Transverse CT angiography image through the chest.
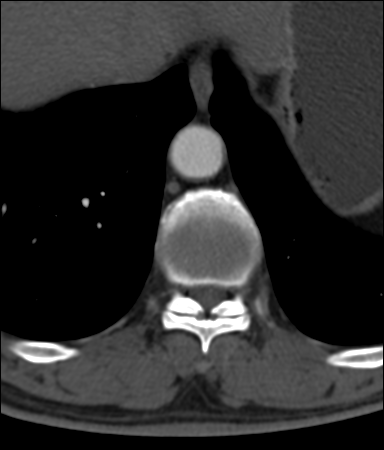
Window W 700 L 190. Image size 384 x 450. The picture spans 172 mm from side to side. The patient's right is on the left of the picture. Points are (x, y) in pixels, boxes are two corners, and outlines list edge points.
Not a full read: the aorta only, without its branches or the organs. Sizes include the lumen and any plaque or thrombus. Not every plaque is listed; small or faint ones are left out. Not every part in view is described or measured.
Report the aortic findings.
Descending thoracic aorta outline (187, 128) (207, 129) (224, 144) (224, 167) (212, 179) (189, 182) (173, 169) (171, 152) (174, 141): single lumen, without aneurysm or stenosis, diameter about 25 mm.